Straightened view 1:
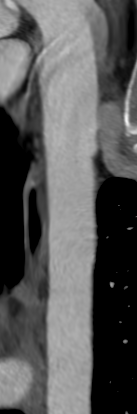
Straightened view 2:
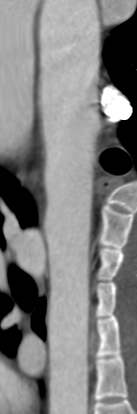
CT angiography: the aorta straightened along its center line, two perpendicular views.
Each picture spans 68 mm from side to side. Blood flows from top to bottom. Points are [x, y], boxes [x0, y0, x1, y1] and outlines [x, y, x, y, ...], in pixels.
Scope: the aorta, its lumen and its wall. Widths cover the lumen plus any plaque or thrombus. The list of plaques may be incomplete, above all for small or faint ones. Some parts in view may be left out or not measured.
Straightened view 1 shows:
Aorta from the ascending part to the descending thoracic part outline [49, 0, 93, 0, 97, 9, 90, 25, 99, 125, 94, 136, 95, 152, 90, 160, 94, 237, 89, 276, 88, 413, 48, 413, 47, 405, 50, 211, 40, 75, 43, 64, 37, 60, 45, 44, 36, 17]: unremarkable, greatest width here about 28 mm.
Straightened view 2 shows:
Aorta from the ascending part to the descending thoracic part outline [44, 0, 93, 0, 99, 23, 94, 84, 97, 101, 93, 105, 100, 125, 91, 144, 93, 159, 87, 241, 86, 413, 51, 413, 50, 410, 51, 274, 45, 231, 49, 200, 45, 185, 47, 151, 40, 103, 39, 40]: not aneurysmal, dissected or narrowed, up to about 30 mm wide on this picture.
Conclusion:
No aneurysm, dissection or stenosis here.